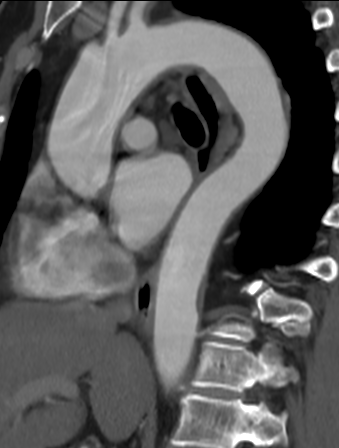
CT angiogram, oblique sagittal view along the aortic arch.
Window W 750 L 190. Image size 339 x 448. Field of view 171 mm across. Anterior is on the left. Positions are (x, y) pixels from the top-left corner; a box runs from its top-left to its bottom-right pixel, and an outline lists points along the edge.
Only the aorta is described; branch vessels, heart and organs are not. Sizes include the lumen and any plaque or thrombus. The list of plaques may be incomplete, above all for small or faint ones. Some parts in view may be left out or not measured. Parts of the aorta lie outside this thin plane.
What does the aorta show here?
Aorta from the ascending part to the descending thoracic part (48, 20)-(289, 387): no aneurysm, dissection or stenosis, up to about 34 mm wide on this picture. Non-calcified plaque or thrombus: (181, 379); (200, 297); (286, 110).